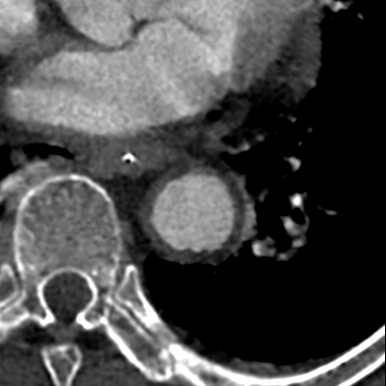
Axial CT angiography image of the chest.
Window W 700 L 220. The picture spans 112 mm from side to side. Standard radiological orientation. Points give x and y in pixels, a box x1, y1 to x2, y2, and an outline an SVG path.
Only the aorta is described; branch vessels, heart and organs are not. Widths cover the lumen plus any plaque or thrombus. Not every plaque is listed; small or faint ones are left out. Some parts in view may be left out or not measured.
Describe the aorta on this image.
Descending aorta: outline M177 169L212 171L228 178L240 190L247 206V225L240 241L228 253L212 260L177 258L161 251L149 239L142 223L144 198L161 176Z
- finding: no aneurysm, dissection or stenosis
- size: diameter about 29 mm
- contrast-filled lumen: outline M184 176L213 177L224 186L233 216L229 234L217 246H203L198 251L189 246L177 248L165 241L151 220L158 195L168 183Z, near 300 HU
- non-calcified wall material: (x=240, y=217), around most of the circumference, near 30 HU